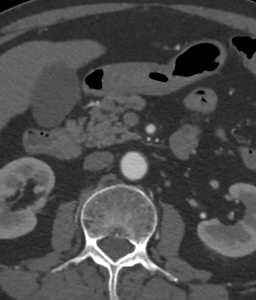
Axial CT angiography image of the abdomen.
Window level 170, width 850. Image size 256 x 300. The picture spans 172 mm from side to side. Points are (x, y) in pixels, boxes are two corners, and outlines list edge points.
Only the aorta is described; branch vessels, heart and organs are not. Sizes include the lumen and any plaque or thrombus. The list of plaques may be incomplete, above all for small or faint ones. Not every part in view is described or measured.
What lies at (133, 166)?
Contrast-filled lumen of the abdominal aorta.
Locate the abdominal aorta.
Outline (130, 152) (137, 153) (146, 164) (144, 173) (138, 178) (129, 178) (122, 171) (121, 161).
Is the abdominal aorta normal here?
No aneurysm, dissection or stenosis.
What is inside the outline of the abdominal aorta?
Contrast-filled lumen: near 350 HU.
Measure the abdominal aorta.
18 x 17 mm.